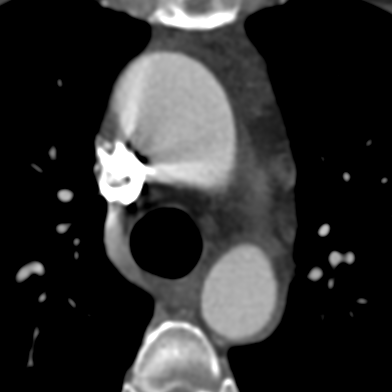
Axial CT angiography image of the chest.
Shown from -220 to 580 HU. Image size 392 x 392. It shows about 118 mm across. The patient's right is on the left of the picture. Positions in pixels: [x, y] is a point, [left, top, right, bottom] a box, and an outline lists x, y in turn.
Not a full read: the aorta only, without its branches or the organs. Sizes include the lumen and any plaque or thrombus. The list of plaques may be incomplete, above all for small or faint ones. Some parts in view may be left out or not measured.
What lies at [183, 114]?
Patent lumen of the ascending aorta.
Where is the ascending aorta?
[115, 53, 234, 186].
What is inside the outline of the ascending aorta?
Patent lumen: about 320 HU.
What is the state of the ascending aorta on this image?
Single lumen, without aneurysm or stenosis.
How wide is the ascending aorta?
Short axis about 31 mm (oblique cut).
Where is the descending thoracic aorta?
[202, 247, 275, 338].
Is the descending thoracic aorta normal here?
Normal.
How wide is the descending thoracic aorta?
Short axis about 22 mm (oblique cut).
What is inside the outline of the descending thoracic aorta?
Patent lumen: about 320 HU.